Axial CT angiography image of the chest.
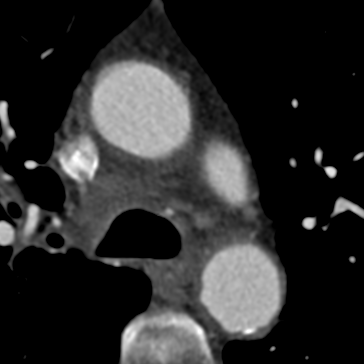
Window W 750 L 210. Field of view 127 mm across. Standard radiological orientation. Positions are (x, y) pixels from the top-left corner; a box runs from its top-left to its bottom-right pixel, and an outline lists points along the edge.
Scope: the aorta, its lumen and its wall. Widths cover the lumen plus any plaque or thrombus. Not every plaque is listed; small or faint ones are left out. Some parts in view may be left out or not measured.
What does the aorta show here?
Ascending aorta (92, 64)-(189, 155): single lumen, without aneurysm or stenosis, about 33 mm across.
Descending thoracic aorta (201, 246)-(279, 335): not aneurysmal, dissected or narrowed, diameter about 29 mm. Contrast-filled lumen: about 340 HU. Calcified plaque: (248, 331), along the posterior wall.